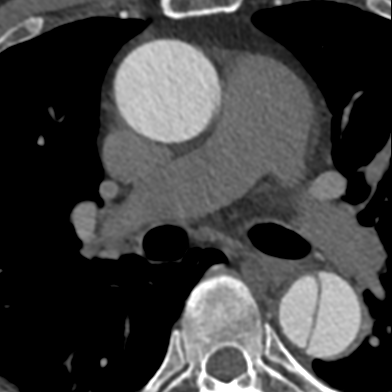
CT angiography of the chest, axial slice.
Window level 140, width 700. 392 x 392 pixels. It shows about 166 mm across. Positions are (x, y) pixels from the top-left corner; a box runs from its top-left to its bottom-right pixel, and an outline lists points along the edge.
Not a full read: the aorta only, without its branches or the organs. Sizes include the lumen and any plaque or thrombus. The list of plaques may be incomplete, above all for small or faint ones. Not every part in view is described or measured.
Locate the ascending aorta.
Outline (158, 40) (191, 46) (211, 64) (217, 78) (219, 101) (204, 126) (188, 139) (152, 139) (134, 129) (118, 107) (115, 81) (121, 64) (137, 48).
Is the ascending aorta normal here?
Wider than usual; no dissection or stenosis.
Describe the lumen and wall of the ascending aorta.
Lumen: near 310 HU.
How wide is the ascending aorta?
Measuring 44 by 43 mm.
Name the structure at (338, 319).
False lumen of the descending thoracic aorta.
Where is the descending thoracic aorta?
Outline (320, 272) (334, 274) (343, 280) (356, 296) (359, 307) (359, 324) (355, 336) (341, 351) (331, 355) (310, 354) (284, 333) (280, 322) (281, 300) (286, 293) (302, 277) (313, 277).
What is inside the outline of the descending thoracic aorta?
True lumen: outline (302, 277) (313, 277) (317, 284) (317, 299) (305, 346) (294, 343) (284, 333) (280, 322) (281, 300), along the right wall, near 300 HU. False lumen: outline (320, 272) (334, 274) (343, 280) (356, 296) (359, 307) (359, 324) (355, 336) (341, 351) (331, 355) (314, 355) (307, 351) (318, 323) (322, 292), along the left wall, near 310 HU.
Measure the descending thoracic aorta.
Diameter about 34 mm.
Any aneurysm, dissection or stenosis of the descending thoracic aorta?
Dissection, with two lumens.
The ascending aorta is spared here and on the rest of the scan: Stanford type B.